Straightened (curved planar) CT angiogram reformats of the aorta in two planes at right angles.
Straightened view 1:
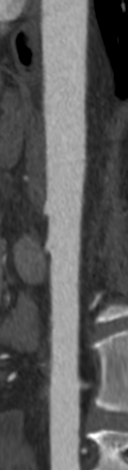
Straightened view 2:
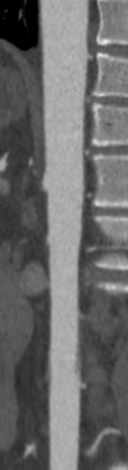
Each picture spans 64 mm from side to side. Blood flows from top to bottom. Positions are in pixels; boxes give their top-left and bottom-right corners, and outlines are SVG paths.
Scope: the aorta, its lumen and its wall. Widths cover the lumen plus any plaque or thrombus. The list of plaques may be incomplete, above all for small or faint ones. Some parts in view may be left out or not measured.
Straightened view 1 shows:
Aorta from the descending thoracic part to the abdominal part outline M41 0H87L84 94L86 165L80 209L79 297L77 301L79 307L77 376L80 385L78 403L80 469L50 468L49 387L52 295L51 255L44 248L49 225L48 217L43 213L46 200V140L43 113Z: normal, up to about 23 mm wide on this picture.
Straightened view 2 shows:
Aorta from the descending thoracic part to the abdominal part outline M40 0H88V58L82 129L84 186L77 255V356L81 386L76 469H50L51 295L50 254L46 241L48 201L41 182L46 151Z: normal, greatest width here about 23 mm.
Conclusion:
Normal aorta here.